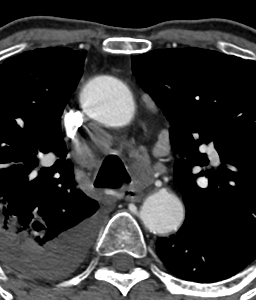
CT angiography of the chest, axial slice.
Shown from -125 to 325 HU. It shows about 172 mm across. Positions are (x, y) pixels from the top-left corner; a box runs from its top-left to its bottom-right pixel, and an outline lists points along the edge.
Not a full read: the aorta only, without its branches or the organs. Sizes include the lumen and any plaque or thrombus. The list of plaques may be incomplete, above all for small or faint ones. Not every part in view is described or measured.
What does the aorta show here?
Ascending aorta (80, 76)-(133, 126): no aneurysm, dissection or stenosis, about 32 mm wide, cut at a slant. Contrast-filled lumen: about 240 HU.
Descending aorta (141, 191)-(182, 233): single lumen, without aneurysm or stenosis, measuring 29 by 28 mm.